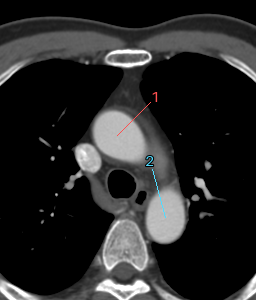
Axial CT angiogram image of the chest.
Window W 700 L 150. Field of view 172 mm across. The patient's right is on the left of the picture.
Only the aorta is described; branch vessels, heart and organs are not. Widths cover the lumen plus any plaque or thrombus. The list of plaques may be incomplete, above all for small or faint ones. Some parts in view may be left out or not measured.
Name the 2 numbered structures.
1. Patent lumen of the ascending aorta.
2. Patent lumen of the descending thoracic aorta.
No aneurysm, dissection or stenosis here.